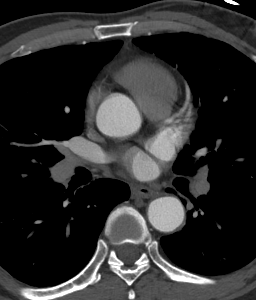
Transverse CT angiogram image through the chest.
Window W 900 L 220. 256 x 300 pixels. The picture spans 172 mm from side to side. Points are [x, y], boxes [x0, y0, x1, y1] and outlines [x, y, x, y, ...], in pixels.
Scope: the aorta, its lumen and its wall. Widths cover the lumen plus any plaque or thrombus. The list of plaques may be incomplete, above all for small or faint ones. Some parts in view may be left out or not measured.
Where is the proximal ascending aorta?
[96, 93, 140, 137].
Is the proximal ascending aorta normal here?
Single lumen, without aneurysm or stenosis.
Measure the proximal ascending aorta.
31 x 29 mm.
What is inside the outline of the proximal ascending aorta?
Lumen: about 390 HU.
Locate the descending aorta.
[148, 197, 183, 231].
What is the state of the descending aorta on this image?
Not aneurysmal, dissected or narrowed.
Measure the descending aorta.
Diameter about 24 mm.
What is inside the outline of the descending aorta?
Lumen: about 410 HU.